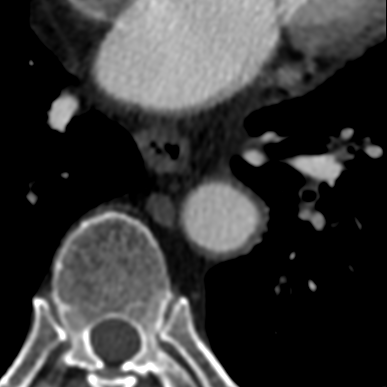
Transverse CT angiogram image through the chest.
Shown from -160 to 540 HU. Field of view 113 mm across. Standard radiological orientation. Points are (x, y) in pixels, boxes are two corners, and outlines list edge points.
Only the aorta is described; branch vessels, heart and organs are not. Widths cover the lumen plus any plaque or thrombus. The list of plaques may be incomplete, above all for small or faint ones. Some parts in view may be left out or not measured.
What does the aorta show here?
[{"segment": "descending thoracic aorta", "location": "(187, 185)-(255, 248)", "finding": "not aneurysmal, dissected or narrowed", "size": "diameter about 19 mm"}]